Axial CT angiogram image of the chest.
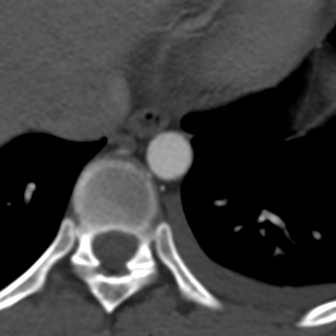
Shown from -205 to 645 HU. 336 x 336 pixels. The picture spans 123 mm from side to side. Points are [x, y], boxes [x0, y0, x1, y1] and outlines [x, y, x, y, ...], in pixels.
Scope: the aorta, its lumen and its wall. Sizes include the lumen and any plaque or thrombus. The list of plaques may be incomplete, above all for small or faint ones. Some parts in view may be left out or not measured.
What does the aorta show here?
Descending aorta: [150, 135, 191, 179]
- finding: normal
- size: measuring 17 by 15 mm